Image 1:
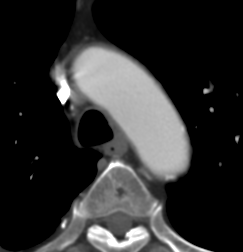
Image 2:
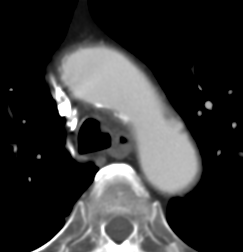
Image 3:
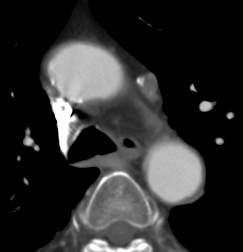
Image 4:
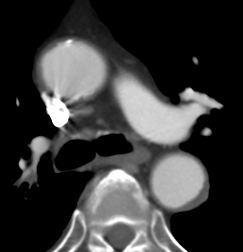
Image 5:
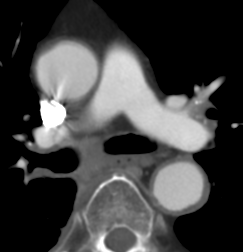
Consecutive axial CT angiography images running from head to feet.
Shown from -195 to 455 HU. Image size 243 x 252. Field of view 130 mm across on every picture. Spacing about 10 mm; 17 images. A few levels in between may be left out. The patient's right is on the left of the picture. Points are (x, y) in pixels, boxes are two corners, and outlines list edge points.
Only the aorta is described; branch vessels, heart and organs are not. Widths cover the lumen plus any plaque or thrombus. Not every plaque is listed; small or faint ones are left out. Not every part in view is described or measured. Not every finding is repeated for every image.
Image 1. Aortic arch outline (90, 48) (101, 48) (124, 56) (153, 81) (171, 105) (183, 126) (183, 137) (187, 147) (185, 167) (177, 171) (172, 178) (165, 178) (160, 173) (154, 172) (142, 160) (137, 147) (113, 116) (103, 106) (86, 95) (76, 84) (74, 78) (76, 59): not aneurysmal, dissected or narrowed, cut lengthwise, about 28 mm wide.
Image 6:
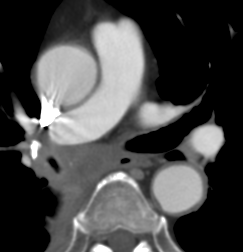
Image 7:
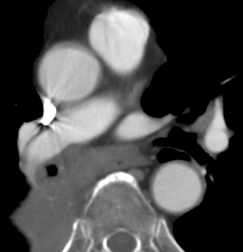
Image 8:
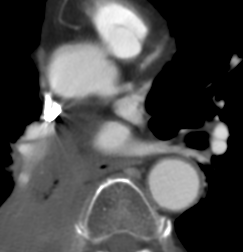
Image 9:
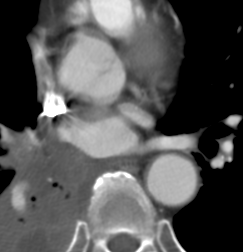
Image 9. Proximal ascending aorta (59, 36)-(124, 101): no aneurysm, dissection or stenosis, short axis about 32 mm (oblique cut). Descending aorta (148, 154)-(195, 203): single lumen, without aneurysm or stenosis, measuring 27 by 26 mm.
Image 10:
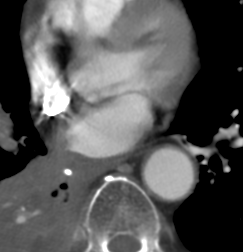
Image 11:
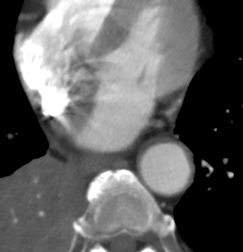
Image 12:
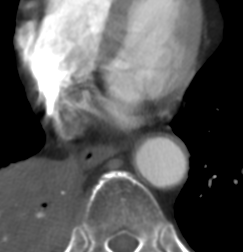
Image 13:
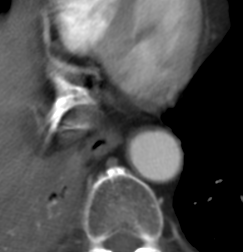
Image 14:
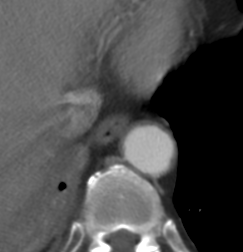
Image 13. Descending aorta (127, 127)-(181, 180): single lumen, without aneurysm or stenosis, diameter about 29 mm. Contrast-filled lumen: (155, 155). Non-calcified plaque or thrombus: (139, 132), on the right anterior side.
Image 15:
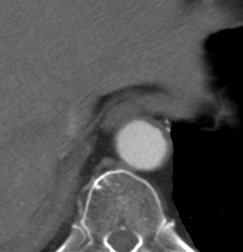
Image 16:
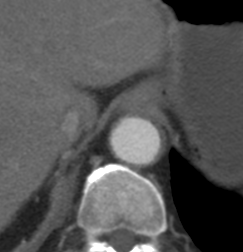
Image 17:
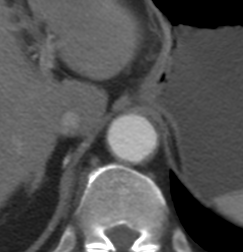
Image 15. Aorta (115, 119)-(170, 170): no aneurysm, dissection or stenosis, 30 x 27 mm. Contrast-filled lumen: (141, 145). Non-calcified plaque or thrombus: (166, 138), along the left wall.
Summary:
Mild dilatation of the descending aorta, seen from images 3 to 4. No dissection or stenosis on these images. Calcified plaque and non-calcified plaque or thrombus.